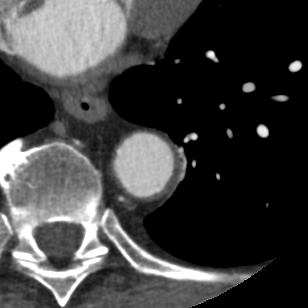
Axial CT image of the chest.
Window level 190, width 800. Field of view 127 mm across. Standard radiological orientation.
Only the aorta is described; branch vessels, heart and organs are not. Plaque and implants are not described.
The image passes through the descending aorta.
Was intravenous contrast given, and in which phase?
Arterial phase. Attenuation in the aorta is near 380 HU.
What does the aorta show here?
No aneurysm or dissection.